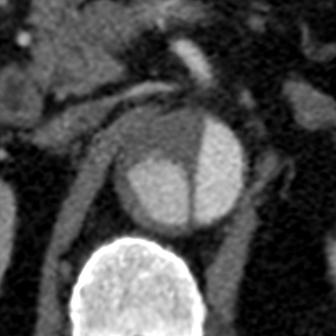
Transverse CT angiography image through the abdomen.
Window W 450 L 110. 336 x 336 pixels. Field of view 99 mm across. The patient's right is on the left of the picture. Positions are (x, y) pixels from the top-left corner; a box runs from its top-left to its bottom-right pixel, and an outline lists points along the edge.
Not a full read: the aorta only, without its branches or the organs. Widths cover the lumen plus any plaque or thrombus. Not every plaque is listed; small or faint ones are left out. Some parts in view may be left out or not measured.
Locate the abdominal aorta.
(116, 110)-(241, 229).
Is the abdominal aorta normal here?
Dissection, with two lumens.
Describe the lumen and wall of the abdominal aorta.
True lumen: (218, 183), along the left wall, near 220 HU. False lumen: outline (148, 159) (167, 160) (178, 164) (184, 172) (188, 211) (183, 223) (156, 220) (139, 199) (128, 174), on the right posterior side, near 190 HU. Non-calcified wall material: outline (162, 110) (190, 110) (203, 114) (205, 119) (193, 194) (180, 164) (168, 159) (154, 161) (149, 156) (127, 174) (141, 204) (155, 221) (162, 223) (154, 227) (136, 216) (121, 197) (116, 183) (116, 156) (130, 129) (149, 114), on the right anterior side; (192, 222), on the posterior side.
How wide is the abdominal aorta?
38 x 35 mm.